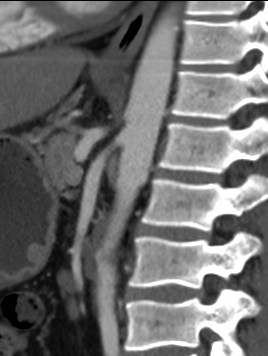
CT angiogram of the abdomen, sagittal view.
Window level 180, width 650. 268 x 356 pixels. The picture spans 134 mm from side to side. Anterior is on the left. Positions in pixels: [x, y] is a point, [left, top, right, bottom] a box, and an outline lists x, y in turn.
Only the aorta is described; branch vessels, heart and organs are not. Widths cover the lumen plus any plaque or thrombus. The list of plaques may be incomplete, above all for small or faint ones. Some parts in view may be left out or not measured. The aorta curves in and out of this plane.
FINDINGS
Aorta from the diaphragm to the abdominal part outline [163, 20, 173, 20, 176, 26, 173, 32, 171, 74, 165, 94, 163, 114, 157, 128, 145, 179, 136, 186, 128, 207, 118, 209, 118, 178, 122, 152, 125, 148, 119, 135, 127, 127, 125, 112, 130, 103, 144, 54, 150, 39]: unremarkable, greatest width here about 17 mm.
Abdominal aorta [99, 266, 114, 323]: unremarkable, cut off-center by this plane.
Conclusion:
Normal aorta here.